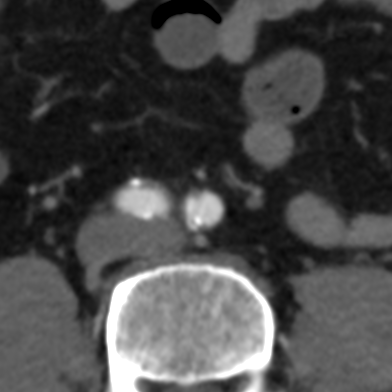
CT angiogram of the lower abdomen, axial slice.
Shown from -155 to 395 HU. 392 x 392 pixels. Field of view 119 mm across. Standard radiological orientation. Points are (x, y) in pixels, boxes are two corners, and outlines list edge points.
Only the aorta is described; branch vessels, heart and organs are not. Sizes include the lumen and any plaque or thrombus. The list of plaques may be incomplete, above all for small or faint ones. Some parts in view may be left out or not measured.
Aorta:
Right iliac artery (161, 202): no dissection or stenosis seen.
Left iliac artery (203, 209): no dissection or stenosis seen.
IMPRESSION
No dissection or stenosis here.